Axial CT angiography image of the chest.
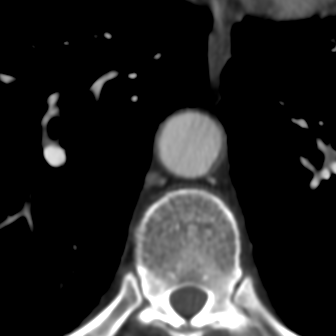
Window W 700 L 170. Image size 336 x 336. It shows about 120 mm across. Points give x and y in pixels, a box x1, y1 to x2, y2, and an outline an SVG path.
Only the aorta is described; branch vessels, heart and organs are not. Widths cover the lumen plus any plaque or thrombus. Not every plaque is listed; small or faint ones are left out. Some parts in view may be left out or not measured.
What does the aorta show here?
Descending thoracic aorta x1=160 y1=113 x2=223 y2=176: no aneurysm, dissection or stenosis, diameter about 23 mm.